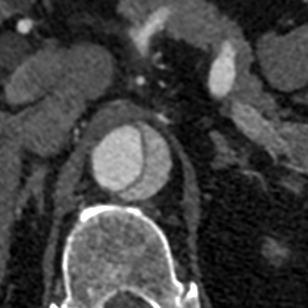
Axial CT angiography image of the aorta.
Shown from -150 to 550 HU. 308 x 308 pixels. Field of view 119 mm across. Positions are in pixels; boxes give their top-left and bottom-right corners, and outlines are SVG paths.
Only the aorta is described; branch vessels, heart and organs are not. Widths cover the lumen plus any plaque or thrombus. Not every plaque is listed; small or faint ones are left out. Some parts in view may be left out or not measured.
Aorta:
Aorta x1=92 y1=126 x2=169 y2=198: dissection, about 29 mm across. True lumen: outline M124 126H132L139 132L144 162L139 175L132 182L124 189L113 191L95 178L92 152L113 130Z, along the right wall. False lumen: outline M146 127L163 140L169 168L165 177L160 178L162 184L153 193L144 198H123L122 193L144 177L149 154L144 134Z, on the left side, near 240 HU.
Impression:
Dissection of the aorta.